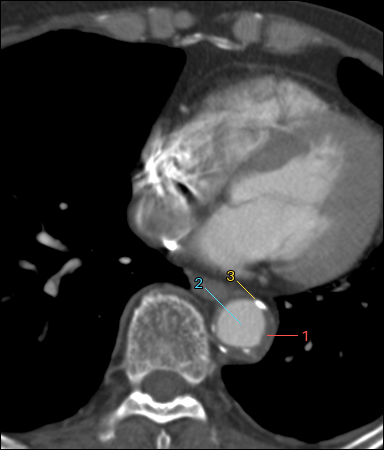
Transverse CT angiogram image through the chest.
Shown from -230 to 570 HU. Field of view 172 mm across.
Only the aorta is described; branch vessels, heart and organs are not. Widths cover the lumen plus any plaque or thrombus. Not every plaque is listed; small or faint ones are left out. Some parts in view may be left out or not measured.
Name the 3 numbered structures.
1. Non-calcified wall material in the descending thoracic aorta.
2. Contrast-filled lumen of the descending thoracic aorta.
3. Wall calcification in the descending thoracic aorta.
No aneurysm, dissection or stenosis here. Atherosclerosis, with calcified plaque and non-calcified plaque or thrombus.